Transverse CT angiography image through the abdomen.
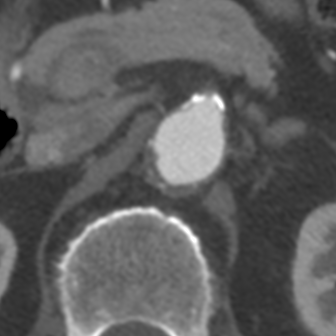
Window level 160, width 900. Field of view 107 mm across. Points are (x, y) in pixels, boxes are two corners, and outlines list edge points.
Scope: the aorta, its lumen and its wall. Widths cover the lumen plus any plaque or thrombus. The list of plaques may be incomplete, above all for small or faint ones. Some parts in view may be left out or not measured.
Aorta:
Abdominal aorta (146, 101)-(225, 195): no dissection or stenosis seen; the true width is hard to judge on this cut, about 22 mm wide, cut at a slant. Lumen: outline (195, 103) (219, 114) (221, 155) (206, 176) (170, 182) (159, 169) (161, 156) (153, 142) (168, 118) (185, 114). Non-calcified wall material: outline (152, 149) (158, 152) (160, 173) (170, 183) (197, 179) (203, 183) (183, 195) (170, 193) (153, 181) (146, 167), along the right posterior wall.
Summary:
No dissection or stenosis here. Non-calcified plaque or thrombus.